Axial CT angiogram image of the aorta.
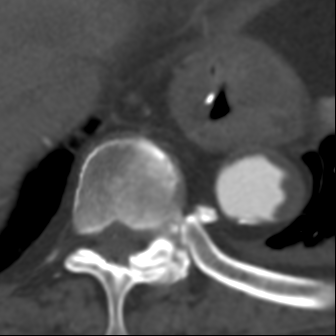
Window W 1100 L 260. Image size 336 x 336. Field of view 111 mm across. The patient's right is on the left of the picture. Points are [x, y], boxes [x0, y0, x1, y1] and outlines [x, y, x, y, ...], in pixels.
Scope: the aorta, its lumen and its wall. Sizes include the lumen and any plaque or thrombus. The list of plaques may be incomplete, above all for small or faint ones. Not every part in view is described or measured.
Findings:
Aorta [218, 147, 299, 226]: no aneurysm, dissection or stenosis, diameter about 27 mm. Patent lumen: outline [255, 156, 266, 158, 282, 172, 278, 186, 283, 198, 269, 218, 257, 216, 246, 221, 229, 215, 222, 208, 218, 200, 218, 177, 225, 168]. Non-calcified plaque or thrombus: outline [252, 147, 277, 151, 296, 172, 299, 194, 285, 216, 275, 210, 285, 197, 279, 186, 283, 172, 262, 155, 234, 160, 237, 154], on the left anterior side, about 40 HU.
Summary:
No aneurysm, dissection or stenosis here. Non-calcified plaque or thrombus.